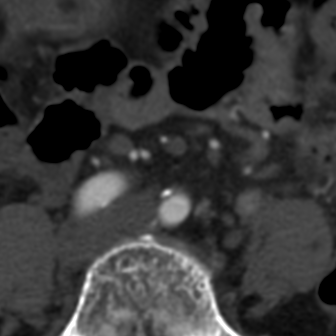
Axial CT angiography image of the lower abdomen.
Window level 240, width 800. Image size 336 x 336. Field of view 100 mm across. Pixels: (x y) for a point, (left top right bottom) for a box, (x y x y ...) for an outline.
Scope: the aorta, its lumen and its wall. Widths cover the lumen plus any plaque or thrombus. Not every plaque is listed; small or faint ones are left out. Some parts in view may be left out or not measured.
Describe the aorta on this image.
Left iliac artery (172 196): no dissection or stenosis seen.